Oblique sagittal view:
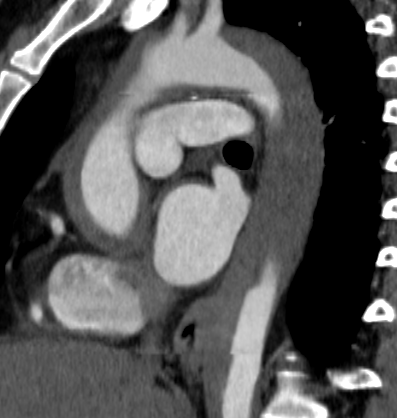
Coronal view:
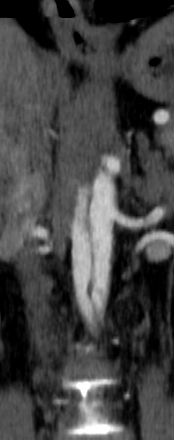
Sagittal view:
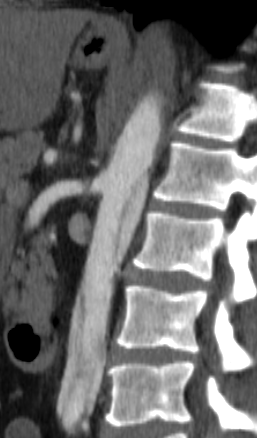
Oblique sagittal, coronal and sagittal CT reformats along the aorta.
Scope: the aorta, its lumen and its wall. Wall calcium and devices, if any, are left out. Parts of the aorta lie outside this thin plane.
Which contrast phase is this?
This is an arterial-phase CT angiogram.
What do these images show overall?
Taken as a whole, the scan shows an untreated aortic dissection.